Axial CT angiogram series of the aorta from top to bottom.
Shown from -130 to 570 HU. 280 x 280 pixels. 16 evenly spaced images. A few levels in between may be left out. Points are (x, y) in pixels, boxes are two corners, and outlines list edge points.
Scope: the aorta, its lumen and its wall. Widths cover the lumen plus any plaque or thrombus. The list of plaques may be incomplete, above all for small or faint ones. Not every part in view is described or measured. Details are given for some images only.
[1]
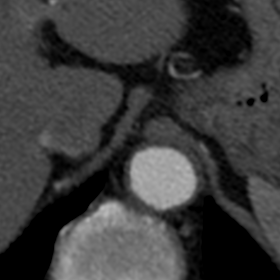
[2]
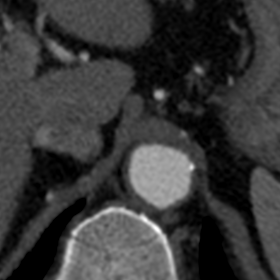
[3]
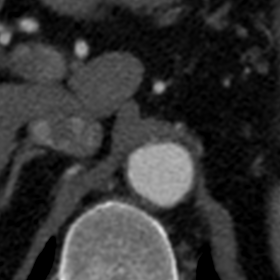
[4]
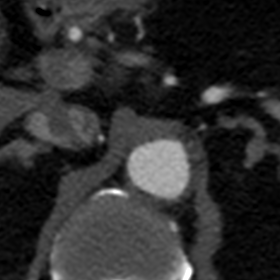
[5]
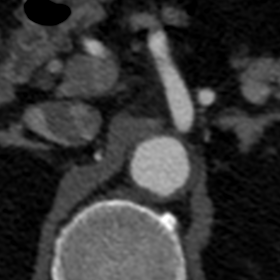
Image 1. Aorta outline (147, 150) (173, 150) (185, 158) (194, 176) (194, 187) (187, 199) (170, 206) (155, 206) (138, 194) (133, 187) (130, 170) (138, 152): no aneurysm, dissection or stenosis.
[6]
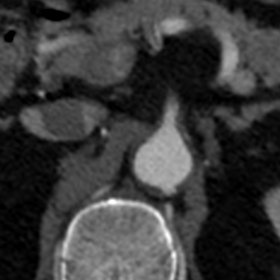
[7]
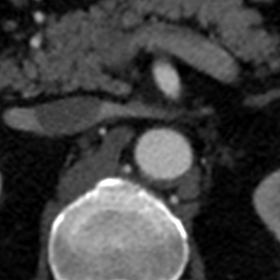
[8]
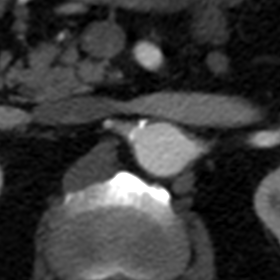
Image 6. Aorta outline (162, 128) (175, 128) (190, 156) (190, 169) (172, 190) (143, 180) (135, 170) (135, 158) (140, 148) (151, 142): not aneurysmal, dissected or narrowed.
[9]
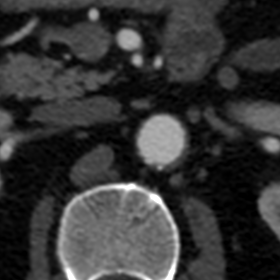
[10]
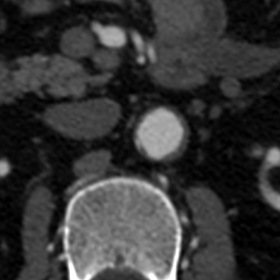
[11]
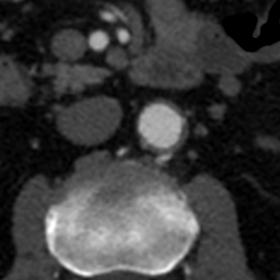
Image 10. Abdominal aorta outline (155, 109) (175, 114) (185, 129) (180, 148) (165, 158) (145, 153) (135, 138) (140, 119): no aneurysm, dissection or stenosis. Lumen: (160, 133).
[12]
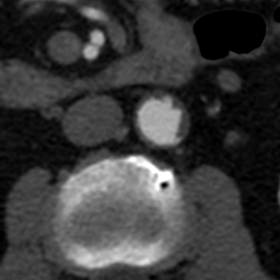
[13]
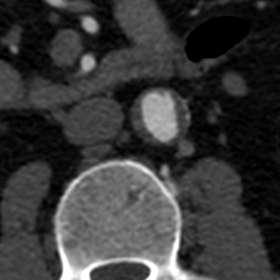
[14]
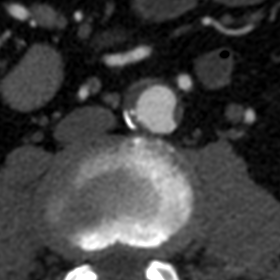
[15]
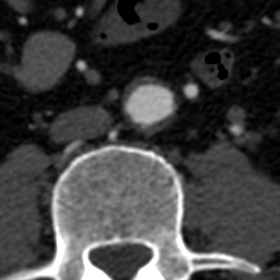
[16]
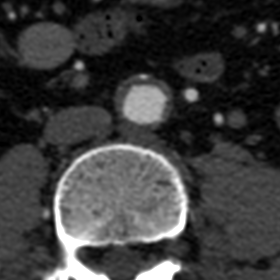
Image 13. Abdominal aorta outline (151, 89) (169, 89) (190, 105) (192, 122) (170, 139) (150, 139) (135, 124) (135, 105): not aneurysmal, dissected or narrowed. Lumen: (159, 114). Non-calcified wall material: (140, 120), on the right side; (180, 110), along the left anterior wall.
Impression:
No aneurysm, dissection or stenosis on these images. Atherosclerosis, with calcified and non-calcified wall material.